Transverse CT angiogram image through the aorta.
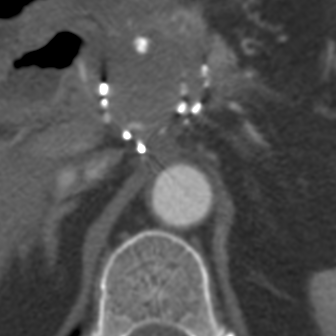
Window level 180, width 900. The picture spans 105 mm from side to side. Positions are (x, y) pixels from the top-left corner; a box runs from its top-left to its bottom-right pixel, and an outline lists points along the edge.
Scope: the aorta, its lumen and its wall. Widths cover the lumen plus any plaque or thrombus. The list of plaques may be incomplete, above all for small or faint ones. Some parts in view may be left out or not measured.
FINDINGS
Aorta outline (174, 165) (188, 165) (202, 174) (211, 192) (206, 211) (186, 225) (166, 222) (154, 209) (156, 178): normal, diameter about 18 mm. Lumen: near 330 HU.
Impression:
Normal aorta here.